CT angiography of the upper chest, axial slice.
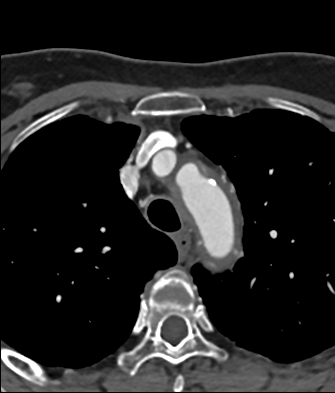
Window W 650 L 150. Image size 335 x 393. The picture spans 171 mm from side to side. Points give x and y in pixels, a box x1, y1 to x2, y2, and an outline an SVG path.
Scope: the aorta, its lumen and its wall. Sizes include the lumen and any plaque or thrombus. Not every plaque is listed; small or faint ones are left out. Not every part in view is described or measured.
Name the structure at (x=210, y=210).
Contrast-filled lumen of the aortic arch.
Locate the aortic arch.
Outline M173 160L202 162L218 173L235 194L239 206V252L235 259L224 268H214L208 265L194 243L186 216L174 190L173 178L168 173V166Z.
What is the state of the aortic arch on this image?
Not aneurysmal, dissected or narrowed.
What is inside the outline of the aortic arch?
Contrast-filled lumen: outline M187 164H193L208 183L216 186L222 192L228 203L232 223V243L230 249L221 256H215L206 247L199 225L183 199L181 186L177 182V174Z, near 330 HU. Non-calcified plaque or thrombus: (x=207, y=257). Wall calcification: (x=212, y=182).
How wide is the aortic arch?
Cut lengthwise, about 27 mm wide.